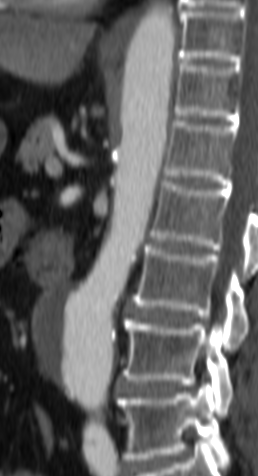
CT angiogram of the abdomen, sagittal view.
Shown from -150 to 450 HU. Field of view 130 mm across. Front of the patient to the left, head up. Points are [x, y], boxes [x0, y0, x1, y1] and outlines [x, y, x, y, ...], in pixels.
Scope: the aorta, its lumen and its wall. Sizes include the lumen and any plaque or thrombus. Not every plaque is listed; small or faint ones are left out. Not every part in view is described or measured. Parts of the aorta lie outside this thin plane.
Findings:
Aorta from the descending thoracic part to the abdominal part outline [148, 0, 167, 0, 173, 5, 167, 7, 174, 19, 175, 55, 166, 106, 166, 157, 161, 160, 142, 239, 126, 276, 93, 273, 114, 216, 111, 178, 118, 166, 111, 151, 123, 137, 123, 59]: single lumen, without aneurysm or stenosis, greatest width here about 24 mm. Non-calcified wall material: [118, 142]; [151, 5]. Wall calcification: [115, 155].
Abdominal aorta [33, 274, 126, 407]: aneurysm, greatest width here about 40 mm. Patent lumen: outline [91, 274, 112, 274, 114, 277, 125, 278, 120, 293, 114, 297, 116, 301, 110, 315, 112, 320, 110, 329, 112, 364, 105, 395, 97, 407, 86, 407, 74, 395, 73, 390, 67, 393, 62, 372, 65, 355, 63, 344, 65, 306, 70, 295, 77, 292]. Non-calcified wall material: outline [59, 284, 79, 285, 76, 291, 69, 294, 64, 306, 64, 335, 62, 337, 64, 355, 61, 372, 65, 389, 52, 380, 41, 365, 41, 357, 38, 355, 39, 351, 33, 340, 33, 322, 37, 318, 35, 305, 43, 293, 49, 290, 49, 287, 57, 287], near 30 HU. Wall calcification: [113, 335].
IMPRESSION
Aneurysm of the abdominal aorta. Calcified and non-calcified wall material.